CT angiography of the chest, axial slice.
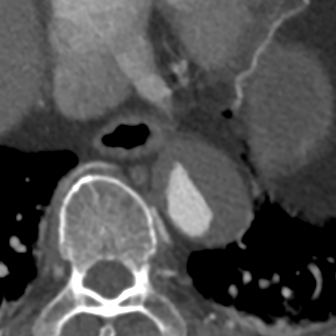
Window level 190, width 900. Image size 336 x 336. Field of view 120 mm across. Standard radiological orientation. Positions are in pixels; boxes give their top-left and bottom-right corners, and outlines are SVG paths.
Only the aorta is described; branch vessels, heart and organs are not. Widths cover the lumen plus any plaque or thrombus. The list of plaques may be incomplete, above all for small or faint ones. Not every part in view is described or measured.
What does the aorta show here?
Descending thoracic aorta x1=156 y1=137 x2=251 y2=243: non-enhancing wall thickening beside a narrowed lumen, about 30 mm wide, cut at a slant. Lumen: outline M177 164L184 169L212 213L208 227L198 235L185 232L168 213L170 174Z, on the right posterior side, 25% of the cross-section, about 400 HU. Wall thickening: (x=218, y=183), near 50 HU.